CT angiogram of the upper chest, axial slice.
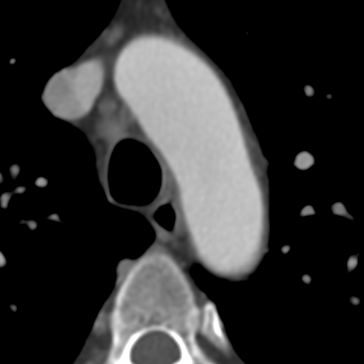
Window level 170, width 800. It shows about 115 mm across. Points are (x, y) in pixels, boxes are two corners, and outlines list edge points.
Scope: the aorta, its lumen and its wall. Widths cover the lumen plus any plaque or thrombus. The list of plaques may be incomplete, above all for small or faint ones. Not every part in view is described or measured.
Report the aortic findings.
[{"segment": "aortic arch", "location": "outline (140, 39) (162, 39) (195, 55) (215, 75) (232, 107) (263, 206) (261, 239) (255, 260) (237, 273) (219, 273) (199, 258) (186, 226) (182, 189) (173, 168) (118, 90) (118, 58) (131, 43)", "finding": "normal", "size": "cut lengthwise, about 27 mm wide", "contrast-filled lumen": "about 350 HU"}]